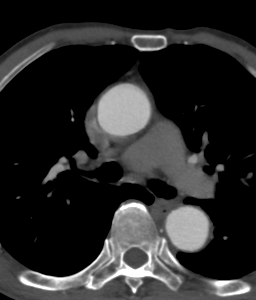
Axial CT angiogram image of the chest.
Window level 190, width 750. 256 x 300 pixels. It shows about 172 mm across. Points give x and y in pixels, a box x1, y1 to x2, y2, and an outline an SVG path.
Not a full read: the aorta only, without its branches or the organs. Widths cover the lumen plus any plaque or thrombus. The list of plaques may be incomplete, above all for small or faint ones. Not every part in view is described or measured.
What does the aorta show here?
[{"segment": "ascending aorta", "location": "x1=97 y1=84 x2=150 y2=136", "finding": "borderline in width, below aneurysm size; no dissection or stenosis", "size": "measuring 38 by 34 mm"},
{"segment": "descending thoracic aorta", "location": "x1=165 y1=206 x2=208 y2=250", "finding": "no aneurysm, dissection or stenosis", "size": "diameter about 30 mm"}]